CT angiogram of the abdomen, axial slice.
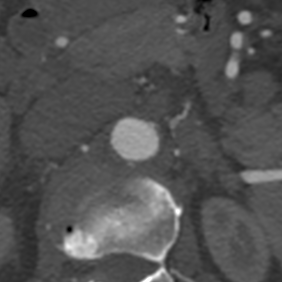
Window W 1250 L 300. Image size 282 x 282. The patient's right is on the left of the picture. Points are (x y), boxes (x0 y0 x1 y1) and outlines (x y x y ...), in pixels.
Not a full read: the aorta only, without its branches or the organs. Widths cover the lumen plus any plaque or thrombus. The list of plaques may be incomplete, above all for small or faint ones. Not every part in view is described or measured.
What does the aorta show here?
Abdominal aorta (110 117 160 160): single lumen, without aneurysm or stenosis.